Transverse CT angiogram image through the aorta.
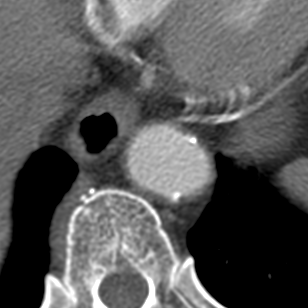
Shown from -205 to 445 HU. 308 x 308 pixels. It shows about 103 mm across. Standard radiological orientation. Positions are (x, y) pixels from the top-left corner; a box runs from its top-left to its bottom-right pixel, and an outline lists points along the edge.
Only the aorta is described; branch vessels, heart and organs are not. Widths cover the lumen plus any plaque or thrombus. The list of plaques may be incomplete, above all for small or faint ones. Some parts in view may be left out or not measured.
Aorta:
Aorta outline (161, 124) (174, 126) (182, 134) (192, 136) (207, 157) (207, 181) (183, 199) (170, 199) (140, 185) (130, 175) (128, 149) (134, 139) (147, 126): single lumen, without aneurysm or stenosis, short axis about 23 mm (oblique cut). Contrast-filled lumen: about 250 HU. Calcified plaque: (176, 196), along the posterior wall; (193, 140), on the left anterior side.
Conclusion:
No aneurysm, dissection or stenosis here. Aortic wall calcification.